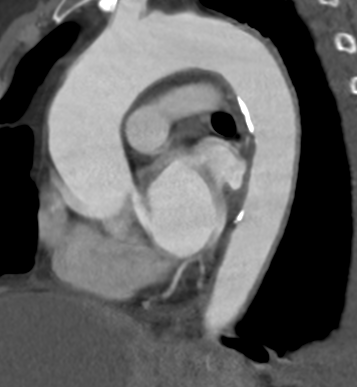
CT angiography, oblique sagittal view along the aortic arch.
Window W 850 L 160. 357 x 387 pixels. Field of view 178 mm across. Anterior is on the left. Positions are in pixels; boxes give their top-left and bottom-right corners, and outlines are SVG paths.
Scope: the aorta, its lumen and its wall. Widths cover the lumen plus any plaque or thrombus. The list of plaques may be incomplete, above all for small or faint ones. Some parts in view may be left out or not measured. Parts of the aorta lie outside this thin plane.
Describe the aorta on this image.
Aorta from the ascending part to the descending thoracic part outline M117 11L190 12L237 26L264 45L291 93L295 154L282 218L245 300L216 332L205 312L244 205L256 148L236 93L220 73L187 67L165 74L123 114L121 147L139 189L130 209L83 214L56 190L64 184L49 150L51 104L70 67Z: borderline in width in the ascending part, below aneurysm size; no dissection or stenosis, greatest width here about 37 mm. Wall calcification: (x=240, y=216); (x=244, y=110).